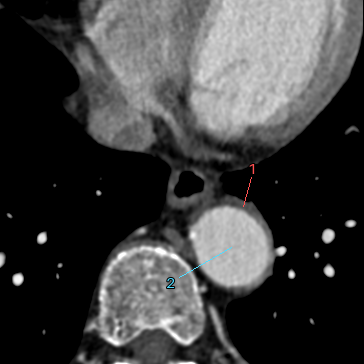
Axial CT angiogram image of the chest.
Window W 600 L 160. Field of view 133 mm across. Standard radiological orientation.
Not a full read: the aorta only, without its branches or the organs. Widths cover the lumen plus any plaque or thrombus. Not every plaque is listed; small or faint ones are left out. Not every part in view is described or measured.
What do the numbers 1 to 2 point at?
1. Non-calcified wall material in the descending aorta.
2. Patent lumen of the descending aorta.
Mild dilatation of the descending aorta. Atherosclerosis, with non-calcified plaque or thrombus.